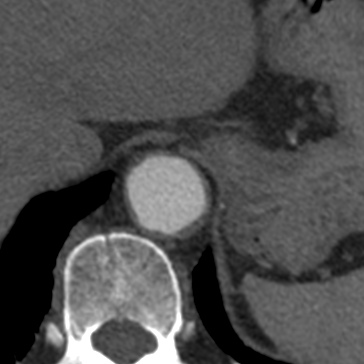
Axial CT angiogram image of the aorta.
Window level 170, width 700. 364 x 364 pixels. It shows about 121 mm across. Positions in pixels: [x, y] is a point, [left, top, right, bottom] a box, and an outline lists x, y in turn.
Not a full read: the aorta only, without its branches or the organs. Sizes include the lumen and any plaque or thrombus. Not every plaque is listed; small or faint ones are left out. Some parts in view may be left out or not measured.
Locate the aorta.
[125, 152, 210, 235].
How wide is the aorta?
About 28 mm across.
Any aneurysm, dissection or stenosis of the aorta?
Not aneurysmal, dissected or narrowed.
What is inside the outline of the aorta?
Patent lumen: near 270 HU.